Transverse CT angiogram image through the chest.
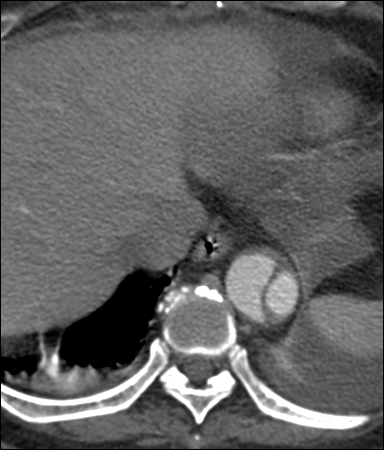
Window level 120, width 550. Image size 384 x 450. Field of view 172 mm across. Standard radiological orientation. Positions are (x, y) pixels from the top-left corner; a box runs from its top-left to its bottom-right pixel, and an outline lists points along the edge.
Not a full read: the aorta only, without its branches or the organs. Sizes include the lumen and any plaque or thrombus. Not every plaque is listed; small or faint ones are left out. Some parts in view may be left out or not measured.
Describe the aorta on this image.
Descending aorta outline (258, 251) (273, 252) (283, 257) (290, 264) (297, 283) (297, 296) (291, 310) (272, 321) (259, 321) (249, 317) (228, 296) (227, 277) (231, 267) (241, 257): dissection, diameter about 32 mm. True lumen: outline (283, 272) (290, 273) (294, 279) (296, 297) (289, 312) (278, 314) (266, 304) (266, 294) (270, 284), on the left posterior side, about 230 HU. False lumen: outline (256, 254) (274, 262) (272, 272) (259, 294) (262, 321) (242, 311) (230, 299) (227, 290) (228, 272) (233, 264) (241, 257), along the right wall, about 210 HU. Non-calcified wall material: (264, 291); outline (261, 303) (277, 314) (278, 318) (264, 321), on the posterior side; outline (263, 251) (283, 257) (290, 264) (292, 272) (278, 272) (276, 278) (269, 281) (276, 263) (264, 255), on the left anterior side.